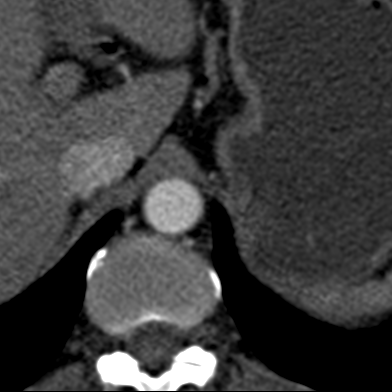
CT angiography of the aorta, axial slice.
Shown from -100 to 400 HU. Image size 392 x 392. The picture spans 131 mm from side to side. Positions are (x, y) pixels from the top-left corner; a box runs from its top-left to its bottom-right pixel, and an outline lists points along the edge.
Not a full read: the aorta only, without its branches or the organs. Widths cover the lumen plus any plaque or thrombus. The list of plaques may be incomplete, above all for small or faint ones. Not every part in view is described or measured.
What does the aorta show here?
Aorta: (146, 180)-(201, 231)
- finding: not aneurysmal, dissected or narrowed
- size: measuring 19 by 17 mm